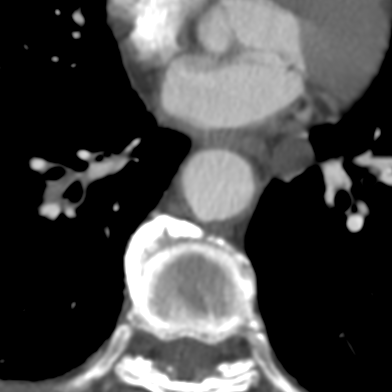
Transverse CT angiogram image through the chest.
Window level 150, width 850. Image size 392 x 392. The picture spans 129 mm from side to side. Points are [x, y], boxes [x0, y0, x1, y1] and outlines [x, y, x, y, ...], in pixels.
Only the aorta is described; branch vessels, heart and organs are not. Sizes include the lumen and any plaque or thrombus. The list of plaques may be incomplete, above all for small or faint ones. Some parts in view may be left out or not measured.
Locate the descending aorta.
Outline [207, 150, 227, 150, 241, 158, 254, 173, 254, 204, 238, 220, 200, 220, 180, 200, 178, 177, 182, 167, 193, 156].
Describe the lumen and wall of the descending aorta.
Contrast-filled lumen: near 350 HU.
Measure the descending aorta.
Measuring 27 by 24 mm.
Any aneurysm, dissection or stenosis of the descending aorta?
Not aneurysmal, dissected or narrowed.